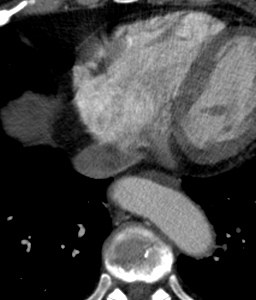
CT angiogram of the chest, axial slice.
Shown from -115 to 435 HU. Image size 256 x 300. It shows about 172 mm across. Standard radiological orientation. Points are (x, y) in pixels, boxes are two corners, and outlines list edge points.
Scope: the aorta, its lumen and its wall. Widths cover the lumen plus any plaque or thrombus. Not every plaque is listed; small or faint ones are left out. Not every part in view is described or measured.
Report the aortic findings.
Descending aorta outline (129, 177) (150, 180) (162, 187) (177, 192) (185, 198) (200, 213) (207, 225) (210, 241) (206, 248) (200, 252) (188, 252) (181, 248) (147, 216) (123, 207) (114, 197) (114, 190) (121, 180): no aneurysm, dissection or stenosis, seen along its length, about 26 mm in width. Lumen: near 220 HU.